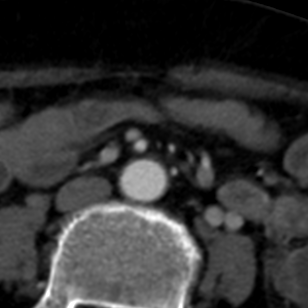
CT angiography of the abdomen, axial slice.
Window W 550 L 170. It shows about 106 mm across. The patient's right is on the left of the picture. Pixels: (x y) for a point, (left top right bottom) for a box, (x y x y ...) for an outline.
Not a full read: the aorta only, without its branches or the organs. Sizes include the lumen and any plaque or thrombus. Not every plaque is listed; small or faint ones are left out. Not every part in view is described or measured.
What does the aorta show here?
Abdominal aorta outline (135 161 154 161 164 171 164 186 152 200 135 200 122 189 124 170): not aneurysmal, dissected or narrowed, diameter about 14 mm. Lumen: near 270 HU.